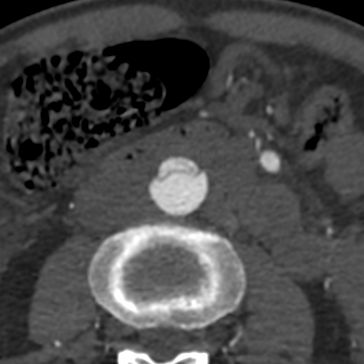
Axial CT angiogram image of the abdomen.
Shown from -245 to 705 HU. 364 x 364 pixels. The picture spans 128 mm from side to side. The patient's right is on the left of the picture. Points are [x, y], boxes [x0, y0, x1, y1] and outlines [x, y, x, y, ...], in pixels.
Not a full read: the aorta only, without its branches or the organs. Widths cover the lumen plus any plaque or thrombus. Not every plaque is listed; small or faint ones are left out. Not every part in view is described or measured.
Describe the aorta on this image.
Abdominal aorta [150, 158, 206, 214]: dissected, with a true and a false lumen, measuring 20 by 20 mm. True lumen: outline [169, 158, 185, 158, 197, 169, 189, 173, 173, 170, 159, 178, 160, 165], along the anterior wall. False lumen: outline [192, 171, 206, 177, 204, 198, 187, 214, 168, 214, 150, 196, 150, 183, 154, 179, 164, 179, 168, 173, 189, 175], about 500 HU.